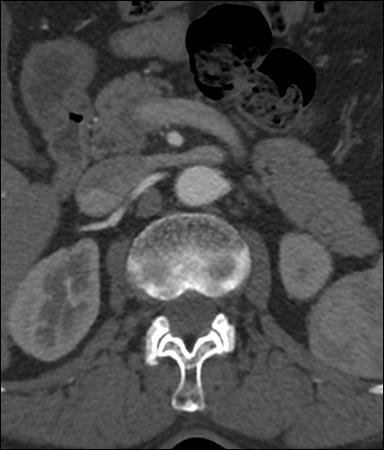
Transverse CT angiogram image through the abdomen.
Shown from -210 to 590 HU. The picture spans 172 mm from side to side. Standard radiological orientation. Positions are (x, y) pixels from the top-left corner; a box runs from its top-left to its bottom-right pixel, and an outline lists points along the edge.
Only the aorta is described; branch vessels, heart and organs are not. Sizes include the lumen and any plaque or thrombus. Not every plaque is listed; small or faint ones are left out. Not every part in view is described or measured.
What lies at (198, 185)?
Contrast-filled lumen of the abdominal aorta.
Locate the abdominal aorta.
(179, 167)-(219, 203).
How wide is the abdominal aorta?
19 x 16 mm.
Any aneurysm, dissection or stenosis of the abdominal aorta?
Not aneurysmal, dissected or narrowed.
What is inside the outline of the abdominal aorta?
Contrast-filled lumen: near 280 HU.